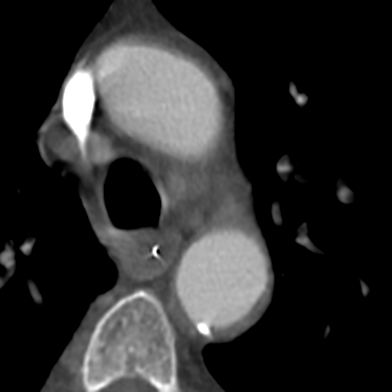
CT angiogram of the chest, axial slice.
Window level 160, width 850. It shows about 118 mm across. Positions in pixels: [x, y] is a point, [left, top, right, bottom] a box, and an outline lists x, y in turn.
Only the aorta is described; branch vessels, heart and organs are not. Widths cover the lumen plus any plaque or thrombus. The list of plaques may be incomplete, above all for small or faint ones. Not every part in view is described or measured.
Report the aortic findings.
[{"segment": "ascending aorta", "location": "[95, 46, 218, 153]", "finding": "no aneurysm, dissection or stenosis", "size": "about 26 mm wide, cut at a slant", "patent lumen": "about 310 HU"},
{"segment": "descending thoracic aorta", "location": "[177, 232, 264, 331]", "finding": "no aneurysm, dissection or stenosis", "size": "about 25 mm wide, cut at a slant", "calcified plaque": "[202, 328], on the posterior side"}]